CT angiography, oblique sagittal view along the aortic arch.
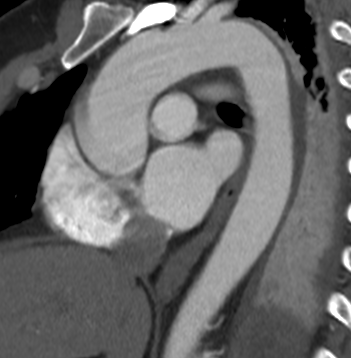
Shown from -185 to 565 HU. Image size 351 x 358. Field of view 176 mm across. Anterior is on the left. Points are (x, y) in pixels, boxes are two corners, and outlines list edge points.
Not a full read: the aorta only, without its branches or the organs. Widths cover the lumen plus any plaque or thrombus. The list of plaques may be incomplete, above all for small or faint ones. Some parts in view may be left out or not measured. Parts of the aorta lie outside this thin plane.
Aorta:
Aorta from the ascending part to the descending thoracic part (75, 12)-(291, 357): no aneurysm, dissection or stenosis, up to about 28 mm wide on this picture.
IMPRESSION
No aneurysm, dissection or stenosis here.